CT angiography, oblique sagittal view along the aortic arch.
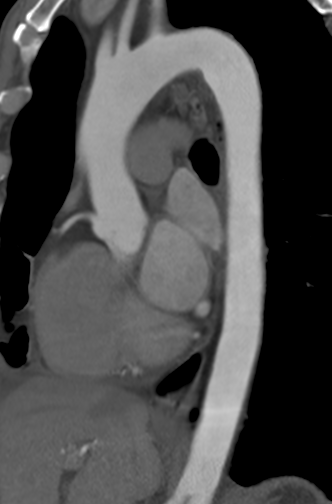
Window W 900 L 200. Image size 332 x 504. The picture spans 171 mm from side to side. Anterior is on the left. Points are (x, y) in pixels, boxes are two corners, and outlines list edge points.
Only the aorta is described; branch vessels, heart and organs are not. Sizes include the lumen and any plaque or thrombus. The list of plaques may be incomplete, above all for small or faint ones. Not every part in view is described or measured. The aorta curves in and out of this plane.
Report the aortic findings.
Aorta from the ascending part to the diaphragm: outline (194, 29) (212, 29) (239, 46) (259, 100) (257, 344) (208, 503) (187, 503) (180, 482) (225, 322) (230, 200) (222, 109) (202, 70) (190, 67) (164, 82) (135, 114) (124, 136) (122, 162) (143, 225) (91, 230) (98, 212) (80, 144) (98, 58)
- finding: not aneurysmal, dissected or narrowed
- size: greatest width here about 30 mm